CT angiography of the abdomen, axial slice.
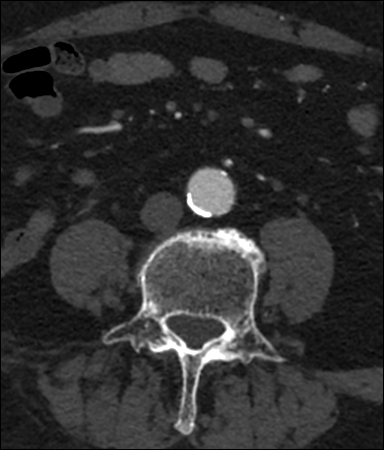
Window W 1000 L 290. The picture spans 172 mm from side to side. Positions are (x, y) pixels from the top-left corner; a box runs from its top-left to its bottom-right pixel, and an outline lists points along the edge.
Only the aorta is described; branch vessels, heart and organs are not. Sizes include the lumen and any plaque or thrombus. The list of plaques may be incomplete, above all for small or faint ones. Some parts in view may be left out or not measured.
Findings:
Abdominal aorta (188, 168)-(233, 218): not aneurysmal, dissected or narrowed, measuring 24 by 20 mm. Calcified plaque: (206, 214), along the right posterior wall.
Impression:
No aneurysm, dissection or stenosis here. Aortic wall calcification.